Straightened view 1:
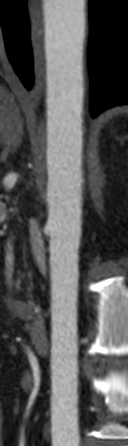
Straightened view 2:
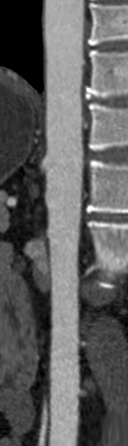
Straightened (curved planar) CT angiogram reformats of the aorta in two planes at right angles.
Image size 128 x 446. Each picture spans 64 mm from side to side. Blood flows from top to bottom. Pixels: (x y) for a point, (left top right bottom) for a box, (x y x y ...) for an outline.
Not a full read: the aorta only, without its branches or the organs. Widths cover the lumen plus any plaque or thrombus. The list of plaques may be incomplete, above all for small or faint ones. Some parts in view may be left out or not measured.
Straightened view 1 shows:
Aorta from the descending thoracic part to the abdominal part: (43 0 84 445)
- finding: unremarkable
- size: greatest width here about 20 mm
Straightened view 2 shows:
Aorta from the descending thoracic part to the abdominal part: (42 0 83 445)
- finding: normal
- size: greatest width here about 19 mm
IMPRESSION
Normal aorta here.